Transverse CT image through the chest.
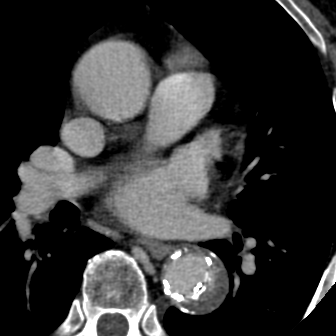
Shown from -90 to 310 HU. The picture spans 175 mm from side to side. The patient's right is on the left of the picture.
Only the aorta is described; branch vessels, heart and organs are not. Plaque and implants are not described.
Aortic parts shown: ascending aorta and descending aorta.
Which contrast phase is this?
Contrast-enhanced, venous phase. The aortic blood measures about 150 HU.